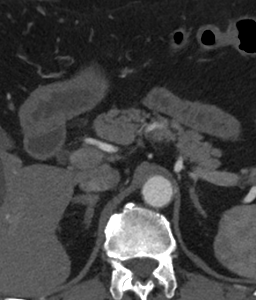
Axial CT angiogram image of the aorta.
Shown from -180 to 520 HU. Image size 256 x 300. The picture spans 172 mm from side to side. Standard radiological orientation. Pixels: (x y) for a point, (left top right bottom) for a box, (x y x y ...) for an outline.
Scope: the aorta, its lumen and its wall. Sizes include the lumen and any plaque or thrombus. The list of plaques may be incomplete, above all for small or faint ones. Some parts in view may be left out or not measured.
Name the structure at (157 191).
Contrast-filled lumen of the aorta.
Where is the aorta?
(143 177 171 205).
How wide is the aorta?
About 19 mm across.
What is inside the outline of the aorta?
Contrast-filled lumen: near 290 HU.
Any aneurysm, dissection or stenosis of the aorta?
No aneurysm, dissection or stenosis.